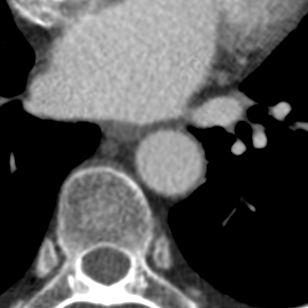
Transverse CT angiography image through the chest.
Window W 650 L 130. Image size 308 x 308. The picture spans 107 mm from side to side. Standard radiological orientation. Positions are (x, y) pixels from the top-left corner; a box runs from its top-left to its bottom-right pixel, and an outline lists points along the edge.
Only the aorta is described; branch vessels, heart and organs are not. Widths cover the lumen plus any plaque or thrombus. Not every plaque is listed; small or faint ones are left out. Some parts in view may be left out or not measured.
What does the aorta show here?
Descending thoracic aorta: (137, 131)-(200, 192)
- finding: unremarkable
- size: measuring 23 by 21 mm